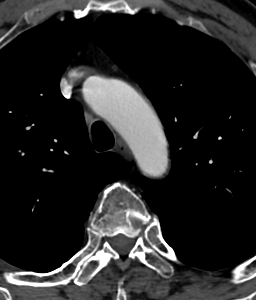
Axial CT angiogram image of the upper chest.
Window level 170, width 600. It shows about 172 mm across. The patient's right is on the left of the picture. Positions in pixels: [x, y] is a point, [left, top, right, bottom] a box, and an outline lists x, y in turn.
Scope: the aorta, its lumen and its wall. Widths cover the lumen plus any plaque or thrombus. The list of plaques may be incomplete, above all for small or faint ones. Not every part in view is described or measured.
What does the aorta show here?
Aortic arch outline [93, 76, 118, 80, 125, 83, 132, 88, 150, 108, 159, 123, 165, 139, 166, 165, 161, 173, 150, 174, 146, 172, 140, 166, 135, 154, 121, 133, 105, 117, 97, 113, 85, 99, 83, 92, 84, 84]: not aneurysmal, dissected or narrowed, seen along its length, about 27 mm in width. Lumen: near 300 HU.